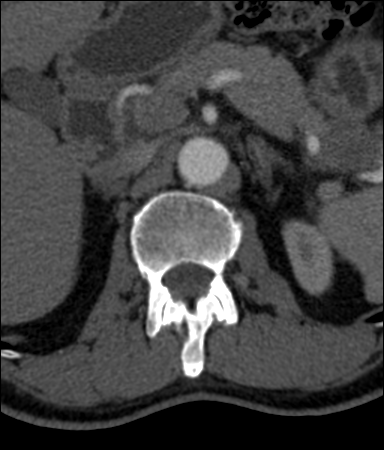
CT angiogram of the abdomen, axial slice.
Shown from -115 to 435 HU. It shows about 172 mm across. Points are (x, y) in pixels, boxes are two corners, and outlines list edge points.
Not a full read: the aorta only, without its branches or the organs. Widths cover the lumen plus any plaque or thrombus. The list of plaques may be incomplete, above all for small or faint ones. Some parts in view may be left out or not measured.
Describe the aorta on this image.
Abdominal aorta: (180, 140)-(225, 188)
- finding: not aneurysmal, dissected or narrowed
- size: diameter about 22 mm
- lumen: about 230 HU